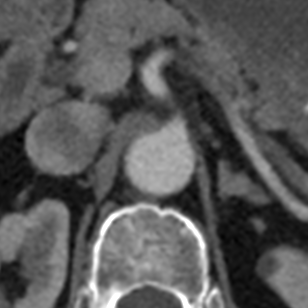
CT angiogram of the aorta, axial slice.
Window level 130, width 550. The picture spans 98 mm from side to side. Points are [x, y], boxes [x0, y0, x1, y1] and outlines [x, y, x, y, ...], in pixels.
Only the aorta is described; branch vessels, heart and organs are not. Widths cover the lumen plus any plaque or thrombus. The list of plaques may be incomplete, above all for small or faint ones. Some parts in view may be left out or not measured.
FINDINGS
Aorta outline [161, 126, 176, 126, 187, 133, 193, 150, 193, 171, 178, 190, 152, 194, 140, 190, 131, 181, 125, 169, 125, 156, 142, 130, 157, 130]: not aneurysmal, dissected or narrowed, diameter about 22 mm. Lumen: about 210 HU.
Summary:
No aneurysm, dissection or stenosis here.